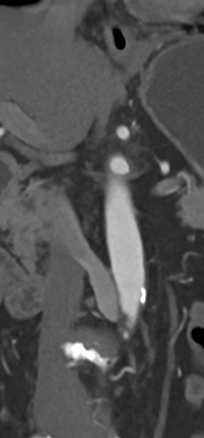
Coronal CT angiogram reformat of the abdominal aorta.
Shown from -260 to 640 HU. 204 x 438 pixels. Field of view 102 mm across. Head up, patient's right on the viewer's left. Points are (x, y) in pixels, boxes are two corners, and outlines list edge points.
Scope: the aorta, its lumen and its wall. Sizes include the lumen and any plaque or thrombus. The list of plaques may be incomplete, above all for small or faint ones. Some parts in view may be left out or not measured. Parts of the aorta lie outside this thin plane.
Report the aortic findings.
Abdominal aorta outline (112, 181) (122, 184) (128, 194) (140, 240) (143, 281) (148, 291) (147, 300) (137, 305) (136, 316) (131, 323) (122, 323) (123, 317) (119, 316) (126, 312) (123, 311) (107, 241) (106, 207): not aneurysmal, dissected or narrowed, greatest width here about 16 mm. Non-calcified plaque or thrombus: (126, 319). Calcified plaque: (142, 299).